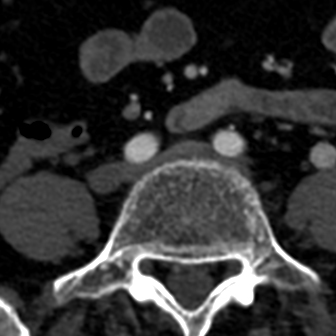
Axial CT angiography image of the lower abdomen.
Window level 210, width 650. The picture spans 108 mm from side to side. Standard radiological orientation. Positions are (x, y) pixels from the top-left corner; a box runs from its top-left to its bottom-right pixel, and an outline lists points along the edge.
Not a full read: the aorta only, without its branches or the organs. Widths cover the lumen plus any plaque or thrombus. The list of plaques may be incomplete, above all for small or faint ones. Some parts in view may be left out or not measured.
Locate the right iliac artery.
(139, 155).
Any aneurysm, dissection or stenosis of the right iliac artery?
No dissection or stenosis seen.